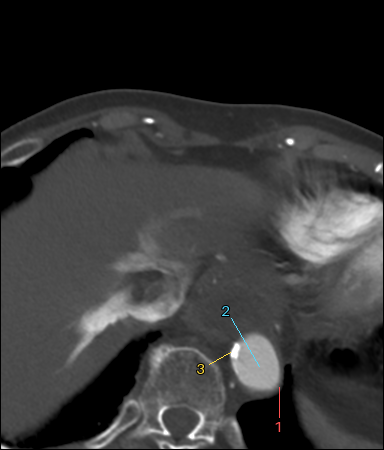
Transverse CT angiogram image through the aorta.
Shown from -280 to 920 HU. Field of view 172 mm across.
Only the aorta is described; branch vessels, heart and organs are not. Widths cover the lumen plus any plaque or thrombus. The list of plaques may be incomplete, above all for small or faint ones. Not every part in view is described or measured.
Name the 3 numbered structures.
1. Non-calcified plaque or thrombus in the aorta.
2. Patent lumen of the aorta.
3. Wall calcification in the aorta.
No aneurysm, dissection or stenosis here. Atherosclerosis, with calcified plaque and non-calcified plaque or thrombus.